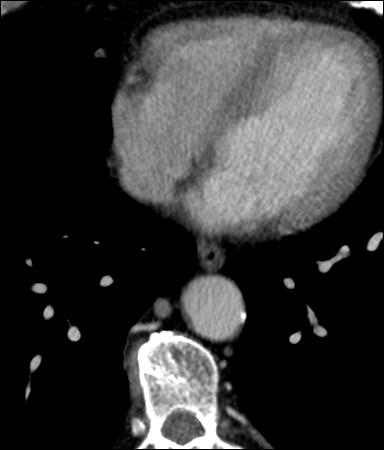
CT angiogram of the chest, axial slice.
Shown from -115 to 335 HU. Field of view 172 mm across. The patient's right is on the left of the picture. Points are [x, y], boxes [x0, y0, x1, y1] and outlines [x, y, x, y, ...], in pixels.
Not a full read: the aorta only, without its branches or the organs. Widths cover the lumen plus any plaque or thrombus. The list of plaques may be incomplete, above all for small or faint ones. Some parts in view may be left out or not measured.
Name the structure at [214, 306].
Patent lumen of the descending aorta.
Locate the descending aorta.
Outline [209, 276, 229, 281, 239, 291, 240, 303, 245, 311, 245, 318, 224, 338, 210, 338, 199, 333, 186, 320, 182, 311, 182, 295, 186, 287, 199, 278].
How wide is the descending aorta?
Short axis about 26 mm (oblique cut).
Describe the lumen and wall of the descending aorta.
Patent lumen: near 170 HU. Wall calcification: [243, 315], along the left wall.
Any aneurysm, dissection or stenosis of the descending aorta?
No aneurysm, dissection or stenosis.